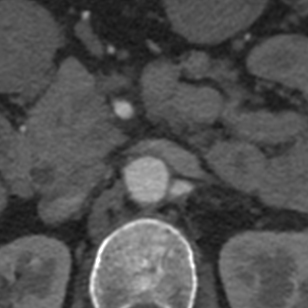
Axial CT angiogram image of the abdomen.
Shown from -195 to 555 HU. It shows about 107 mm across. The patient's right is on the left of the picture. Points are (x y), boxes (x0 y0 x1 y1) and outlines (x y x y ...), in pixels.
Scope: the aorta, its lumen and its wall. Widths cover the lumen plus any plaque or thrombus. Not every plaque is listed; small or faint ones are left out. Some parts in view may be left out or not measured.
FINDINGS
Abdominal aorta (128 159 166 199): not aneurysmal, dissected or narrowed, 15 x 14 mm. Patent lumen: about 280 HU.
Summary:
No aneurysm, dissection or stenosis here.